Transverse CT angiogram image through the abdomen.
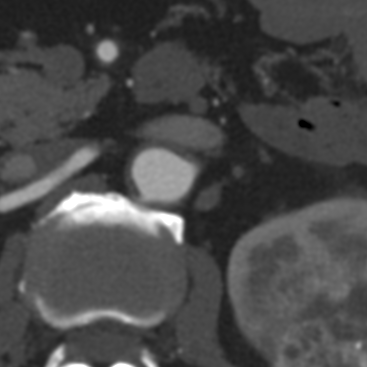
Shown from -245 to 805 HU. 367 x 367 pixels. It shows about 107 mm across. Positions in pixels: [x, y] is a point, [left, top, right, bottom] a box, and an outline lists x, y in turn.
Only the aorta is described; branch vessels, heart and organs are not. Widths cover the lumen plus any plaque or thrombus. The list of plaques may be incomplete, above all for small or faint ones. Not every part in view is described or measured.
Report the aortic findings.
[{"segment": "abdominal aorta", "location": "[131, 148, 195, 203]", "finding": "not aneurysmal, dissected or narrowed", "size": "19 x 16 mm", "lumen": "about 420 HU"}]